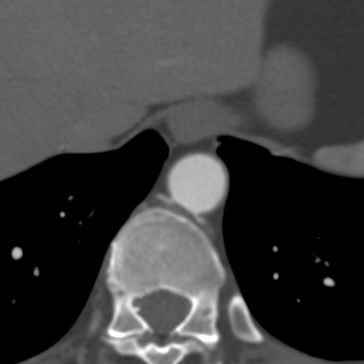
Axial CT angiogram image of the aorta.
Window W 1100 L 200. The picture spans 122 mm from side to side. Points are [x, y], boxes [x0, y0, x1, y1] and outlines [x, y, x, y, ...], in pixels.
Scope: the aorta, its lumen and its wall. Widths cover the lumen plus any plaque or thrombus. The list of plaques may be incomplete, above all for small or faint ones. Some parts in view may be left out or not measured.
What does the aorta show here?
Aorta [168, 155, 225, 214]: no aneurysm, dissection or stenosis, diameter about 20 mm. Patent lumen: near 440 HU.